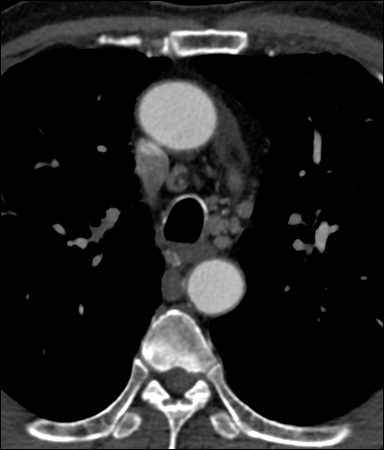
CT angiogram of the chest, axial slice.
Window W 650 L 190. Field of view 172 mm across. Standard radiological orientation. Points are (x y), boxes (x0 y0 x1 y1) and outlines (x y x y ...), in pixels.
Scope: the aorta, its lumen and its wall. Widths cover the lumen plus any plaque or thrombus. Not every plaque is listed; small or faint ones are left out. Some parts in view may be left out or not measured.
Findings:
Ascending aorta (141 84 213 147): single lumen, without aneurysm or stenosis, measuring 34 by 28 mm. Patent lumen: about 310 HU.
Descending thoracic aorta (189 261 240 311): single lumen, without aneurysm or stenosis, diameter about 23 mm. Patent lumen: about 330 HU.
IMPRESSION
No aneurysm, dissection or stenosis here.